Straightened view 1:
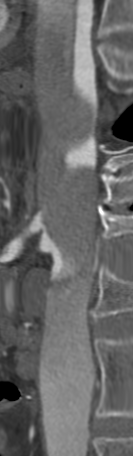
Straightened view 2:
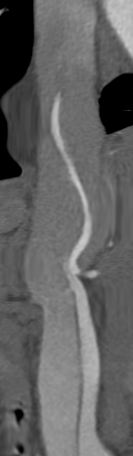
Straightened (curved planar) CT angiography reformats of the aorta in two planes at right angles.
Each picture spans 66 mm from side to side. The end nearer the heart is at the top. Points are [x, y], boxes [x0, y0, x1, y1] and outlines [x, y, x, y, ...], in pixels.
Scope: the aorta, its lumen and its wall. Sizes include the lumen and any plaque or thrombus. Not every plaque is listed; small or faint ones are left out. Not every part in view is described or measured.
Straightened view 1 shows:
Aorta from the descending thoracic part to the abdominal part: outline [37, 0, 93, 0, 96, 217, 93, 239, 77, 258, 89, 253, 92, 280, 85, 325, 95, 382, 85, 455, 48, 455, 42, 421, 39, 366, 53, 258, 32, 223, 40, 210, 43, 128, 34, 66, 34, 52, 40, 51]
- finding: dissected, with a true and a false lumen
- size: up to about 29 mm wide on this picture
- true lumen: [62, 268]; [80, 154]; [84, 72]
- false lumen: outline [37, 0, 72, 0, 71, 28, 68, 29, 61, 25, 57, 27, 53, 22, 47, 25, 39, 22]; outline [87, 275, 91, 277, 91, 281, 88, 285, 90, 293, 85, 308, 85, 325, 95, 374, 87, 419, 89, 434, 87, 449, 85, 455, 48, 455, 39, 388, 39, 366, 47, 323, 47, 291, 49, 288, 56, 292, 73, 287, 75, 282, 85, 279]
- non-calcified plaque or thrombus: outline [39, 24, 73, 31, 76, 113, 91, 114, 82, 138, 57, 144, 68, 172, 94, 172, 93, 239, 76, 259, 68, 259, 51, 238, 43, 222, 47, 210, 38, 204]
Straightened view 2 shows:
Aorta from the descending thoracic part to the abdominal part: outline [37, 0, 93, 0, 95, 11, 91, 86, 102, 135, 95, 169, 103, 192, 97, 242, 89, 242, 76, 262, 99, 357, 95, 435, 109, 455, 47, 455, 42, 434, 38, 377, 45, 313, 29, 287, 63, 266, 45, 267, 28, 281, 25, 275, 41, 193]
- finding: dissection
- size: up to about 30 mm wide on this picture
- true lumen: [90, 375]
- false lumen: [59, 377]; [79, 21]
- non-calcified plaque or thrombus: [67, 70]; [93, 240]
Summary:
Dissection of the descending thoracic aorta and abdominal aorta.